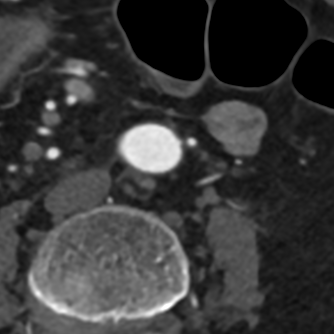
CT angiography of the abdomen, axial slice.
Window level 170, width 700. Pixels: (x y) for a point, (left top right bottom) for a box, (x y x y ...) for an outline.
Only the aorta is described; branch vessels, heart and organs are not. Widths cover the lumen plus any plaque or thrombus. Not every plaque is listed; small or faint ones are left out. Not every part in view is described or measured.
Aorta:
Abdominal aorta (120 124 181 172): no aneurysm, dissection or stenosis.
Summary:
No aneurysm, dissection or stenosis here.